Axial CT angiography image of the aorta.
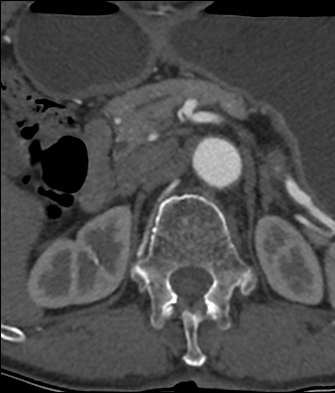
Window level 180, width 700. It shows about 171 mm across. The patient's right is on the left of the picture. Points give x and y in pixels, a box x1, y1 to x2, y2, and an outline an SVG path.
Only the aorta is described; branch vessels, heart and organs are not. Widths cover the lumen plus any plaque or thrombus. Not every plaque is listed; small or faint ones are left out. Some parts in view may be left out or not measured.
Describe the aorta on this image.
Aorta outline M204 138L227 140L239 152L241 172L232 184L217 188L208 185L197 175L193 167V153Z: single lumen, without aneurysm or stenosis, diameter about 26 mm.